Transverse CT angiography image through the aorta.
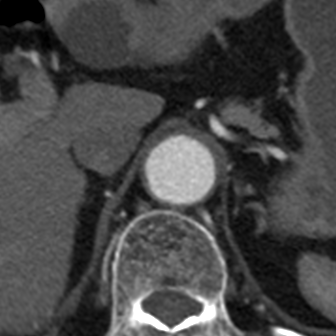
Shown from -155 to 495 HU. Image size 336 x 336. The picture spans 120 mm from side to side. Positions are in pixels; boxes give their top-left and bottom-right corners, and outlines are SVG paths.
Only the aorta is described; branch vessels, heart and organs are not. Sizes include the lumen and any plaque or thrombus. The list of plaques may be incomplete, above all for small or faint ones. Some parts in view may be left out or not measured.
Aorta:
Aorta x1=146 y1=139 x2=211 y2=202: single lumen, without aneurysm or stenosis, diameter about 23 mm. Contrast-filled lumen: near 320 HU.
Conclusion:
No aneurysm, dissection or stenosis here.